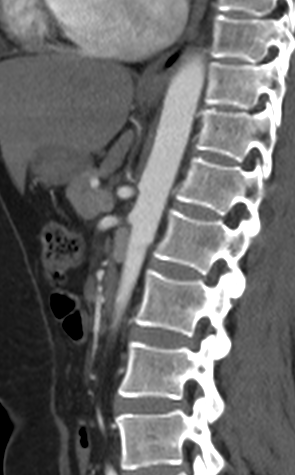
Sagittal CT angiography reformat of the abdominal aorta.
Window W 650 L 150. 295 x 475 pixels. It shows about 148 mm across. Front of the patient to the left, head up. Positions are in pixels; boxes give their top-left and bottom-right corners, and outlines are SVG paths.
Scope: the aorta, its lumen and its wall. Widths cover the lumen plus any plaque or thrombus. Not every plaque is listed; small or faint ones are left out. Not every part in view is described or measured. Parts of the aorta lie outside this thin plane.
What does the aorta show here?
[{"segment": "aorta from the diaphragm to the abdominal part", "location": "outline M195 57H200L203 65L202 85L195 102L182 153L164 198L152 239L144 248V254L128 296L125 301H118L133 228L129 215L137 204L140 193L139 184L156 141L168 90L181 68Z", "finding": "unremarkable", "size": "greatest width here about 15 mm"}]